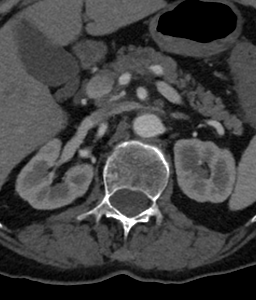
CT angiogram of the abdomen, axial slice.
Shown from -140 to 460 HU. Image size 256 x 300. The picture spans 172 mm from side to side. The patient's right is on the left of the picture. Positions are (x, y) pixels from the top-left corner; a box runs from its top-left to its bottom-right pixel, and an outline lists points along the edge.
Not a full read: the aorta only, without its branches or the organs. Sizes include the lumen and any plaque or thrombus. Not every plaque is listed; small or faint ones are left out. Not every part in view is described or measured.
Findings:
Abdominal aorta (134, 114)-(161, 137): single lumen, without aneurysm or stenosis, measuring 19 by 16 mm.
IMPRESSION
No aneurysm, dissection or stenosis here.